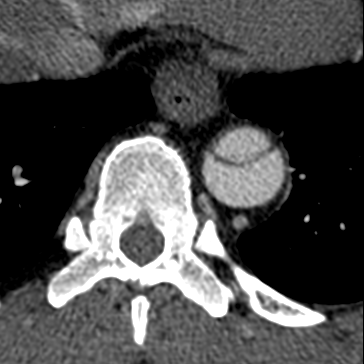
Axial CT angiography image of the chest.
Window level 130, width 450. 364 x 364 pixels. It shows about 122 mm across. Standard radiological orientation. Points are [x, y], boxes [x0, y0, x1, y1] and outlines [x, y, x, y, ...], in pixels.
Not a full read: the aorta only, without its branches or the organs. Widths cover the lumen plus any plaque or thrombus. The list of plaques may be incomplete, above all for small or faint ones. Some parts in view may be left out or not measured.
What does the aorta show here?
Descending thoracic aorta [204, 128, 283, 205]: dissection, measuring 26 by 26 mm. True lumen: [241, 145], along the anterior wall, near 200 HU. False lumen: outline [270, 152, 276, 152, 281, 159, 283, 179, 275, 193, 263, 203, 228, 205, 208, 189, 204, 177, 207, 154, 213, 155, 214, 162, 243, 168, 261, 162], along the posterior wall, about 210 HU.